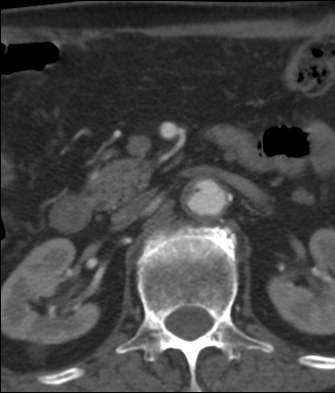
CT angiogram of the abdomen, axial slice.
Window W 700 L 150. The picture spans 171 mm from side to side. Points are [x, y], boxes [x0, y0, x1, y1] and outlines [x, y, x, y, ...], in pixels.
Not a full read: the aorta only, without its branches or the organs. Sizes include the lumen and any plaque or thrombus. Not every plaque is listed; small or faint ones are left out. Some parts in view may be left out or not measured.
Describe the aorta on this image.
Abdominal aorta outline [198, 178, 219, 182, 227, 193, 224, 205, 211, 220, 196, 220, 183, 207, 182, 195, 186, 186]: single lumen, without aneurysm or stenosis, 23 x 22 mm. Contrast-filled lumen: outline [209, 180, 224, 192, 224, 205, 216, 214, 199, 214, 187, 202, 195, 193, 199, 192, 200, 188, 196, 184, 199, 181], about 260 HU. Non-calcified plaque or thrombus: [189, 191], on the right side, near 60 HU.